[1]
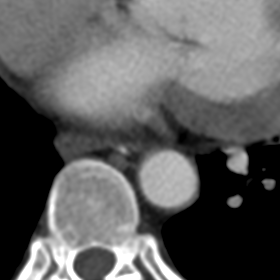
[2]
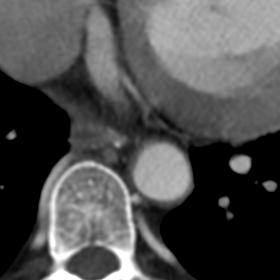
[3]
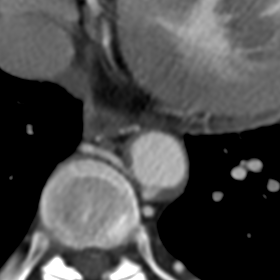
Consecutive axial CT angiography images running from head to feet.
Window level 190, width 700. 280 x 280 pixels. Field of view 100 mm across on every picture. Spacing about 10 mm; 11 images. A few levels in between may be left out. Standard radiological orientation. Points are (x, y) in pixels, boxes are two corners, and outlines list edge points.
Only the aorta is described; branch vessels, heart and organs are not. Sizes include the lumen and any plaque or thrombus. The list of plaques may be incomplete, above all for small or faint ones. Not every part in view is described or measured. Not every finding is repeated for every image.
Image 2. Descending thoracic aorta (133, 143)-(189, 200): normal, 21 x 20 mm.
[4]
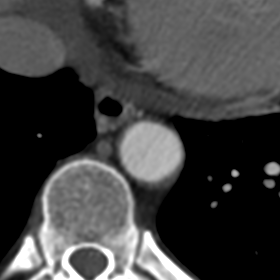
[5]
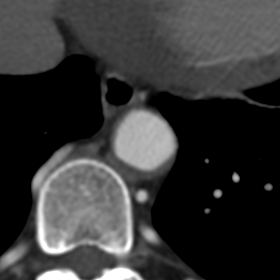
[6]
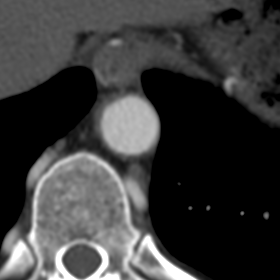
Image 6. Descending thoracic aorta (100, 96)-(157, 155): normal, diameter about 21 mm.
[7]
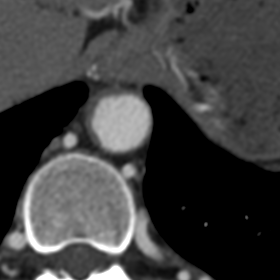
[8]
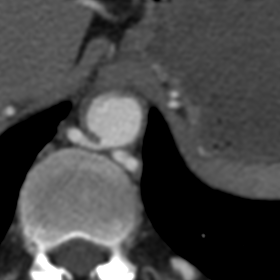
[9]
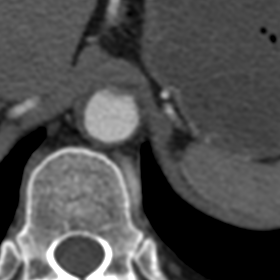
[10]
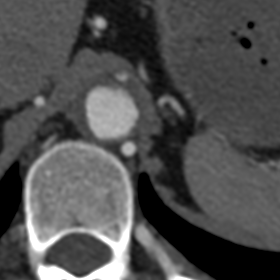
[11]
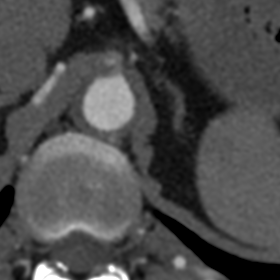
Image 10. Aorta (87, 88)-(136, 138): unremarkable, about 19 mm across.
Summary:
Normal aorta on these images.